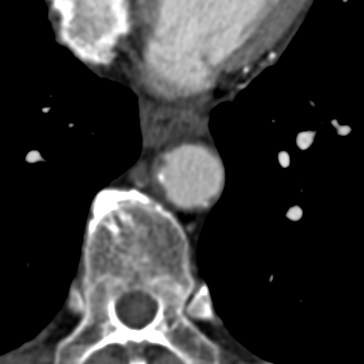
Transverse CT angiogram image through the chest.
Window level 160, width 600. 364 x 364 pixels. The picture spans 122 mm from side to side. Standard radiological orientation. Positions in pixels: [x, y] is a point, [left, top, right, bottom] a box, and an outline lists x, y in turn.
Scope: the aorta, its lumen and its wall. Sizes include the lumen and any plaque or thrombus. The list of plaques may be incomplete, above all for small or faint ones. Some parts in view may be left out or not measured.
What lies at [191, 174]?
Lumen of the descending aorta.
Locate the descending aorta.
Outline [178, 142, 203, 142, 217, 156, 221, 170, 219, 191, 207, 207, 179, 205, 165, 197, 152, 182, 154, 160, 168, 146].
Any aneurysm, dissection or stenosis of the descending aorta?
Single lumen, without aneurysm or stenosis.
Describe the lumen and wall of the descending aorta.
Lumen: outline [182, 146, 203, 148, 217, 160, 221, 170, 217, 191, 207, 199, 199, 199, 195, 205, 175, 203, 162, 184, 161, 170, 168, 163, 166, 155], about 260 HU. Non-calcified plaque or thrombus: [159, 162], on the right side, about 70 HU. Calcified plaque: [161, 177], on the right side.
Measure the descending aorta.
Diameter about 23 mm.